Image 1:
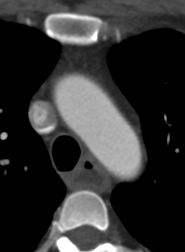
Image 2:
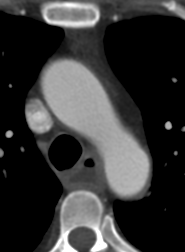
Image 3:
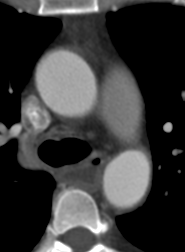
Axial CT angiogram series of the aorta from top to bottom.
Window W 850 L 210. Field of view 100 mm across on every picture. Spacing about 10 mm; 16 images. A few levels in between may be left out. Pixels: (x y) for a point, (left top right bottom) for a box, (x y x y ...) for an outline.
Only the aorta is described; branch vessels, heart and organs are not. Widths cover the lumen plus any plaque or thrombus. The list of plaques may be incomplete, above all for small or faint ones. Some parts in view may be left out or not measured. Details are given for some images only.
Image 3. Ascending aorta (37 50 95 115): not aneurysmal, dissected or narrowed, about 34 mm across. Descending thoracic aorta (104 151 148 207): normal, about 24 mm wide, cut at a slant.
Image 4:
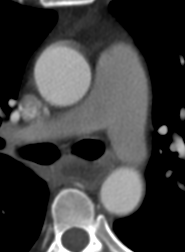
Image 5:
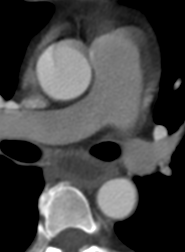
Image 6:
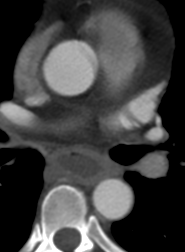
Image 4. Ascending aorta (34 44 90 104): single lumen, without aneurysm or stenosis, diameter about 31 mm. Descending thoracic aorta (101 168 141 213): unremarkable, measuring 26 by 21 mm.
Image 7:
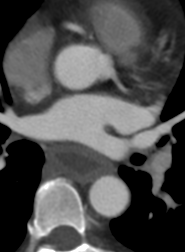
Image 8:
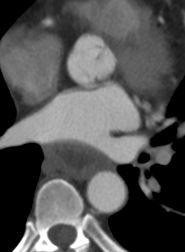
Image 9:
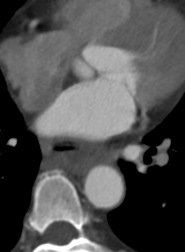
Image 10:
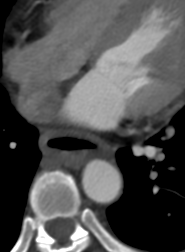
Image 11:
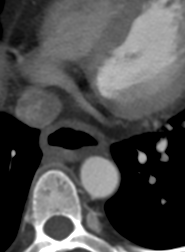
Image 7. Proximal ascending aorta (55 46 112 88): unremarkable, about 23 mm wide, cut at a slant. Descending thoracic aorta (90 177 127 215): normal, 21 x 20 mm.
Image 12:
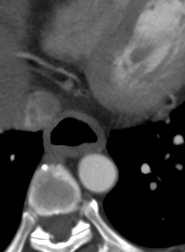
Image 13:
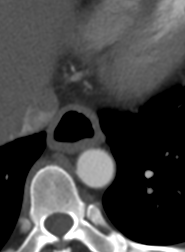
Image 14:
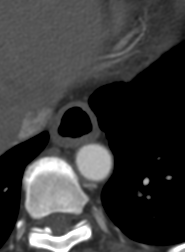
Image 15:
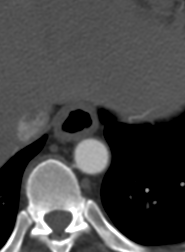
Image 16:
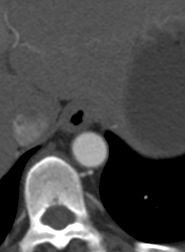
Image 14. Descending thoracic aorta (76 145 110 179): normal, about 19 mm across.
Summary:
No aneurysm, dissection or stenosis on these images.